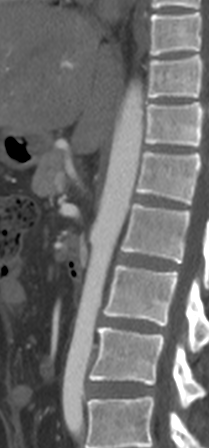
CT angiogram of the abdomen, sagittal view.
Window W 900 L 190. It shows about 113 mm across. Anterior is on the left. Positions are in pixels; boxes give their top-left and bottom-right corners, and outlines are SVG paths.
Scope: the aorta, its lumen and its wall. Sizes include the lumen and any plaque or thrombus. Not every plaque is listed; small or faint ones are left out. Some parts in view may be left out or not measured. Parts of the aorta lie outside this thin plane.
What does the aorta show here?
Aorta from the diaphragm to the abdominal part outline M131 92L144 95L139 98L144 106L138 179L133 180L132 197L104 269L103 295L96 307L83 372L81 424L74 431L66 421L63 400L68 356L89 257L93 255L89 238L102 207L116 121L128 99L124 95Z: normal, greatest width here about 16 mm.